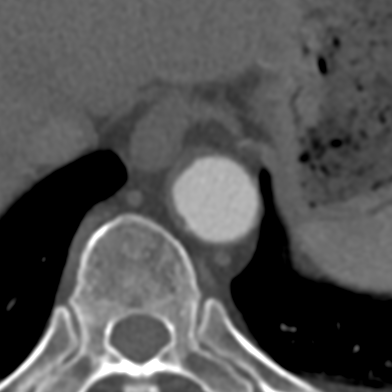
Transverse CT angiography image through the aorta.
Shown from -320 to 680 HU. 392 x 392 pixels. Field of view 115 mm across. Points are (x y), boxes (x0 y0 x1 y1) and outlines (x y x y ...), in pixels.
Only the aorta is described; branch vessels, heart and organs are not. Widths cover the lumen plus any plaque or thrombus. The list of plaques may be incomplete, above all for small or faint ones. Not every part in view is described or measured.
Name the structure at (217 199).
Contrast-filled lumen of the aorta.
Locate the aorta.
Outline (204 157 234 161 255 187 258 205 253 224 231 241 207 241 197 236 174 204 174 182).
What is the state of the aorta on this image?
Not aneurysmal, dissected or narrowed.
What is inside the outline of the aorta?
Contrast-filled lumen: about 370 HU.
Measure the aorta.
Diameter about 25 mm.